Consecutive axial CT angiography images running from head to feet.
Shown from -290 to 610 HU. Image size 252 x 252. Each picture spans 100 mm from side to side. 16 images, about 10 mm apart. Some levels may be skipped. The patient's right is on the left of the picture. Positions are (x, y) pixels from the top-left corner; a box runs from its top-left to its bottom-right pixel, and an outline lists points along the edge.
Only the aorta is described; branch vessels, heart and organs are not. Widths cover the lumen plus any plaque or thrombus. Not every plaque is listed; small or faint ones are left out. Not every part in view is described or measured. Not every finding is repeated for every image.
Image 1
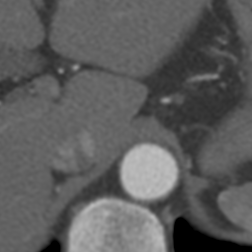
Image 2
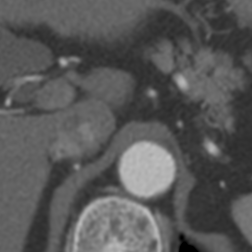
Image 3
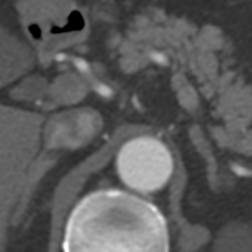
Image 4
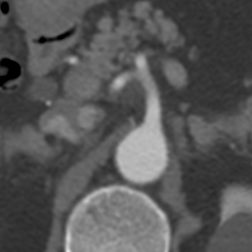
Image 1. Aorta (122, 146)-(175, 196): not aneurysmal, dissected or narrowed, 22 x 20 mm.
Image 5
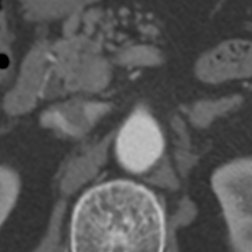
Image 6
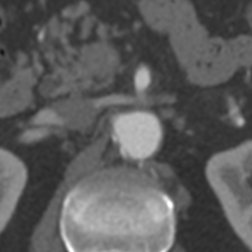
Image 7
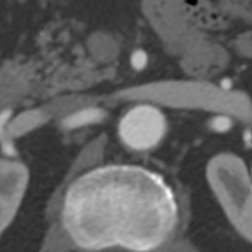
Image 5. Aorta (118, 114)-(160, 169): single lumen, without aneurysm or stenosis, about 17 mm wide, cut at a slant.
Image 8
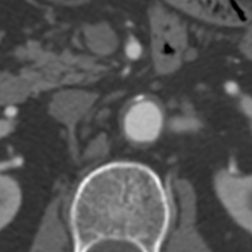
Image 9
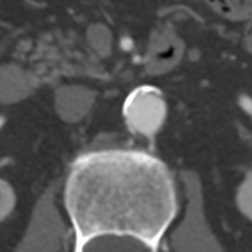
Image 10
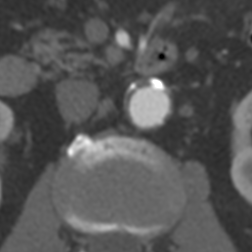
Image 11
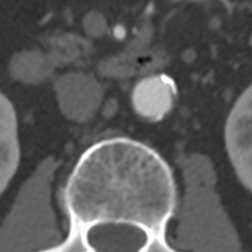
Image 9. Abdominal aorta (122, 85)-(163, 137): no aneurysm, dissection or stenosis, short axis about 17 mm (oblique cut). Lumen: (147, 114). Wall calcification: (128, 101), along the right anterior wall.
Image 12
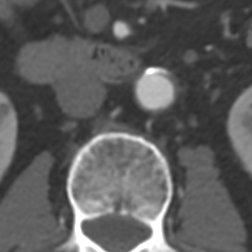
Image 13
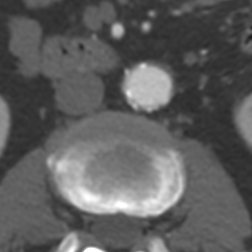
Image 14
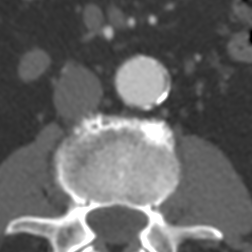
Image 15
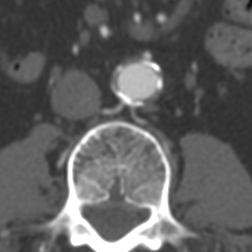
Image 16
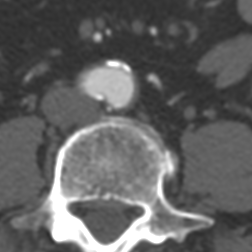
Image 16. Abdominal aorta (85, 64)-(131, 105): not aneurysmal, dissected or narrowed, measuring 20 by 16 mm. Wall calcification: (99, 97), on the right posterior side; (111, 64), on the left anterior side.
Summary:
No aneurysm, dissection or stenosis on these images. Atherosclerosis, with calcified and non-calcified wall material.